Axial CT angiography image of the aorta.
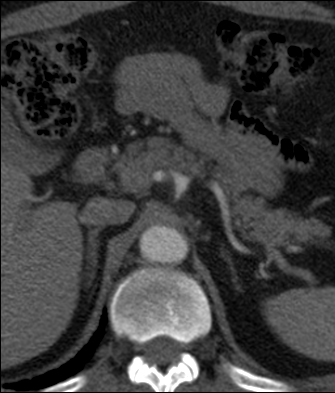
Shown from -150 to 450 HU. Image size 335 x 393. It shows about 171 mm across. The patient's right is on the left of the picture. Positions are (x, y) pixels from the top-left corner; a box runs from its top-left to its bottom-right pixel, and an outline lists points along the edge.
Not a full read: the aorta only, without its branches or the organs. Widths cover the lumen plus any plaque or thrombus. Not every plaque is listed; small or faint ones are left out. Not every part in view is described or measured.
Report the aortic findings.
[{"segment": "aorta", "location": "(141, 228)-(186, 261)", "finding": "single lumen, without aneurysm or stenosis", "size": "about 17 mm wide, cut at a slant", "patent lumen": "about 210 HU"}]